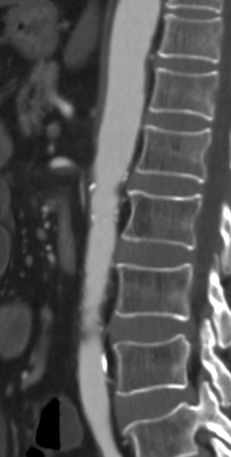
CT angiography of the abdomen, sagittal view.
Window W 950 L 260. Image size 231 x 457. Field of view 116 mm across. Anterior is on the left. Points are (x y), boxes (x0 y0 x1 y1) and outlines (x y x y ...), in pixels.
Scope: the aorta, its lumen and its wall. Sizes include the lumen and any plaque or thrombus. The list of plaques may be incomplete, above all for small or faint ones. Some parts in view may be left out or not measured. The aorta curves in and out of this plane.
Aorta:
Aorta from the descending thoracic part to the abdominal part outline (120 0 160 0 160 8 143 63 142 111 129 172 119 184 115 247 97 312 109 426 91 427 80 391 83 344 76 340 84 327 79 306 92 227 88 190): not aneurysmal, dissected or narrowed, greatest width here about 20 mm. Non-calcified plaque or thrombus: (83 335), about 110 HU. Calcified plaque: (92 186); (104 363).
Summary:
No aneurysm, dissection or stenosis here. Atherosclerosis, with calcified and non-calcified wall material.